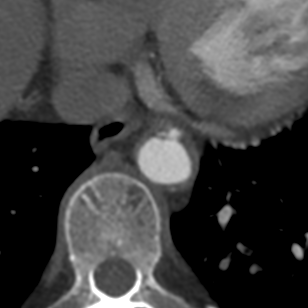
Axial CT angiography image of the chest.
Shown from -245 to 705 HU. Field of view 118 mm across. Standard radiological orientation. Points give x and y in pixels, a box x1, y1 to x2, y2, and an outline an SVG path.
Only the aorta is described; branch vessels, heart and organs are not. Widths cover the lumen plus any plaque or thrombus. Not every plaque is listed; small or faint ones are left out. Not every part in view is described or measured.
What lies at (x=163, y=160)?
Lumen of the descending aorta.
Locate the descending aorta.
x1=139 y1=132 x2=190 y2=184.
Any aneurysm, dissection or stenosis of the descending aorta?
No aneurysm, dissection or stenosis.
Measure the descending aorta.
About 20 mm across.
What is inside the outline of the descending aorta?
Lumen: near 450 HU.